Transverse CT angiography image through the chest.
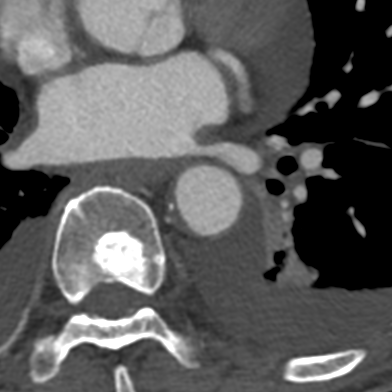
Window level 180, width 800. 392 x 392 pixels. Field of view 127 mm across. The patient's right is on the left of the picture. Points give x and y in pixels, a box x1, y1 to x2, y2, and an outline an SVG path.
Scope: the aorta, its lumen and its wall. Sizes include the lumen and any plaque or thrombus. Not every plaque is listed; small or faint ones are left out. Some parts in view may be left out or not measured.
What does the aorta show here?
[{"segment": "descending thoracic aorta", "location": "x1=169 y1=162 x2=240 y2=233", "finding": "single lumen, without aneurysm or stenosis", "size": "24 x 22 mm", "patent lumen": "about 300 HU", "non-calcified plaque or thrombus": "(x=173, y=191), on the right side"}]